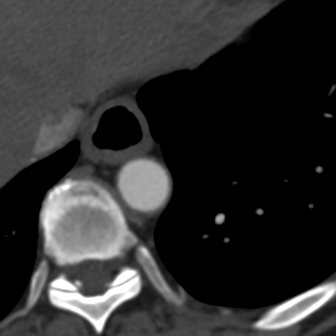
Axial CT angiogram image of the chest.
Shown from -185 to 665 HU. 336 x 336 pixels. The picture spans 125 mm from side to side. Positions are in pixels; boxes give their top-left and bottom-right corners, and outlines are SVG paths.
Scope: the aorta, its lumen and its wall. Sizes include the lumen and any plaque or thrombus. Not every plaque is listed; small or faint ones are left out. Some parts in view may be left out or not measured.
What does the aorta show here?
Descending thoracic aorta x1=119 y1=160 x2=168 y2=209: unremarkable, measuring 20 by 18 mm. Lumen: near 370 HU.